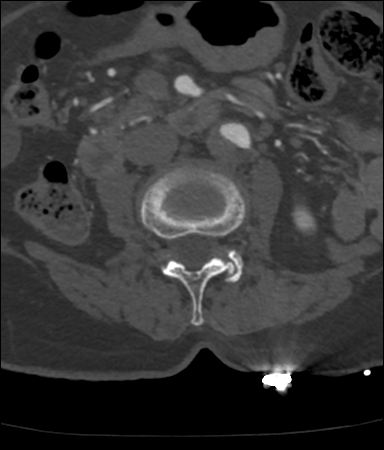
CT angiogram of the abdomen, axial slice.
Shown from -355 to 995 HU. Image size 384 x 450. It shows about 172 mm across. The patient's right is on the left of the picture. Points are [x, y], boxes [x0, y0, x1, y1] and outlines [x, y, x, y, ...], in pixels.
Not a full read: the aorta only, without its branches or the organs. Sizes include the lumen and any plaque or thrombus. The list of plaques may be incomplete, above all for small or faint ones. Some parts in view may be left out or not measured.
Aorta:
Abdominal aorta [209, 123, 249, 159]: dissection, measuring 19 by 16 mm. True lumen: [236, 133], along the left anterior wall, about 530 HU. False lumen: outline [215, 127, 218, 127, 219, 133, 226, 140, 245, 149, 240, 158, 222, 158, 209, 148, 209, 135], on the right posterior side, about 90 HU.
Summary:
Dissection of the abdominal aorta.